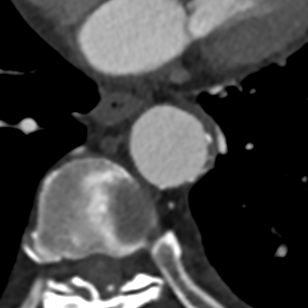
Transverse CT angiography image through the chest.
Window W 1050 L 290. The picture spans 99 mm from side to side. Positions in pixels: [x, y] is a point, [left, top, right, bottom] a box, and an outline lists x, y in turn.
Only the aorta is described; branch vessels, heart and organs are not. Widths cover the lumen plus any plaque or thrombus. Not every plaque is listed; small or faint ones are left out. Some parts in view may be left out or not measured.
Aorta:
Descending thoracic aorta outline [157, 106, 196, 112, 214, 136, 210, 169, 196, 185, 177, 183, 161, 189, 135, 163, 131, 153, 133, 128]: no aneurysm, dissection or stenosis, measuring 28 by 26 mm. Wall calcification: [208, 138], along the left wall.
Conclusion:
No aneurysm, dissection or stenosis here. Atherosclerosis, with calcified plaque.